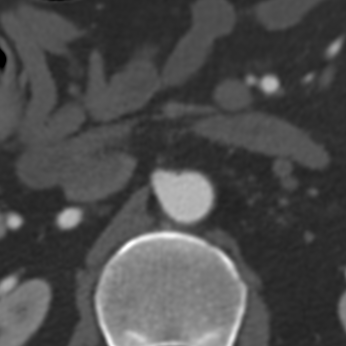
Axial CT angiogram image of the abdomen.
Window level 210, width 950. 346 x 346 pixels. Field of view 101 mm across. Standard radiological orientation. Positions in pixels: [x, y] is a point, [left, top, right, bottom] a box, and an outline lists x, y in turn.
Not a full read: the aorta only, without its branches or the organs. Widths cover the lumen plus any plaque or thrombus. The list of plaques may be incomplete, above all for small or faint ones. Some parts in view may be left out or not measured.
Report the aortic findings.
Abdominal aorta [163, 173, 210, 222]: not aneurysmal, dissected or narrowed, diameter about 15 mm. Lumen: near 400 HU.